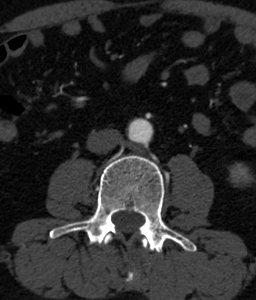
CT angiography of the abdomen, axial slice.
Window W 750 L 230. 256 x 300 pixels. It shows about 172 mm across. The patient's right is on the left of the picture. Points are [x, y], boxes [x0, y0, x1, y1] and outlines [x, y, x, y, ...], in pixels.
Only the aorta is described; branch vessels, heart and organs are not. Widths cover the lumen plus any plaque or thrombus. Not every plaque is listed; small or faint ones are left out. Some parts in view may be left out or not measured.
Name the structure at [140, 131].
Patent lumen of the abdominal aorta.
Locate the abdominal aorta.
[127, 119, 151, 144].
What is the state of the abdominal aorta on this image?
Not aneurysmal, dissected or narrowed.
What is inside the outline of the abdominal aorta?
Patent lumen: near 360 HU.
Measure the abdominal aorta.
Measuring 18 by 17 mm.